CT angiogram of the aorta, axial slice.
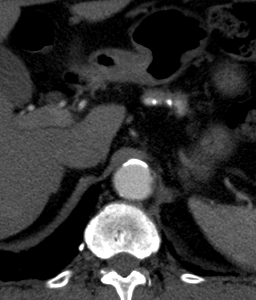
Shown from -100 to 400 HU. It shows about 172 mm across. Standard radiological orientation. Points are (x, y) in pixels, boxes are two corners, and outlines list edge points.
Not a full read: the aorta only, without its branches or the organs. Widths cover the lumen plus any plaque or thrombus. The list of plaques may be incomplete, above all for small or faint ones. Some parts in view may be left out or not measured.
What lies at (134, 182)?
Contrast-filled lumen of the aorta.
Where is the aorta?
Outline (130, 158) (142, 159) (148, 162) (155, 172) (155, 184) (152, 190) (142, 199) (121, 197) (114, 183) (114, 176) (119, 166).
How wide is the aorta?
Diameter about 28 mm.
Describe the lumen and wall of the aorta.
Contrast-filled lumen: outline (133, 165) (143, 167) (143, 170) (149, 172) (149, 175) (152, 177) (149, 186) (151, 189) (150, 192) (142, 199) (126, 198) (120, 190) (117, 190) (114, 183) (114, 176) (119, 168) (124, 169) (127, 166) (129, 168), near 230 HU. Non-calcified plaque or thrombus: (152, 171), on the left anterior side. Wall calcification: (135, 161), along the anterior wall.
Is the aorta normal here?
Not aneurysmal, dissected or narrowed.